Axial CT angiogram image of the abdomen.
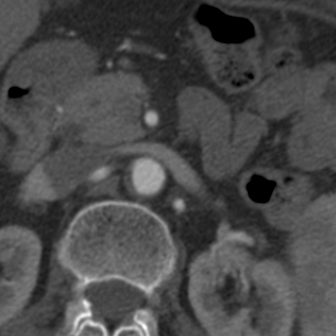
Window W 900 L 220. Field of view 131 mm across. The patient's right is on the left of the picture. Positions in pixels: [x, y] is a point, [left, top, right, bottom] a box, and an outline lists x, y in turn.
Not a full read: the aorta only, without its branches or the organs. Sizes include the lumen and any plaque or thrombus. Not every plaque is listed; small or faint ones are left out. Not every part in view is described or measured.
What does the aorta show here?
Abdominal aorta [123, 159, 162, 195]: single lumen, without aneurysm or stenosis, about 15 mm across. Patent lumen: outline [139, 159, 152, 159, 162, 169, 162, 183, 155, 192, 143, 194, 135, 188, 132, 176, 135, 161]. Non-calcified plaque or thrombus: outline [131, 163, 131, 176, 138, 195, 131, 194, 123, 185, 123, 175], on the right side, about 50 HU.